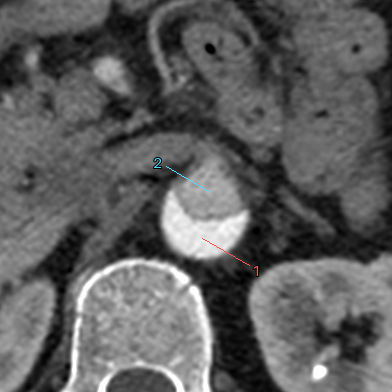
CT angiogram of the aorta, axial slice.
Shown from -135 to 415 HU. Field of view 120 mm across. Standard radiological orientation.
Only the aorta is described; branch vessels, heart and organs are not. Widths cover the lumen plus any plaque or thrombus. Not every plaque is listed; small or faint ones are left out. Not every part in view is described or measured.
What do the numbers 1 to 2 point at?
1. False lumen of the aorta.
2. True lumen of the aorta.
Dissection of the aorta.